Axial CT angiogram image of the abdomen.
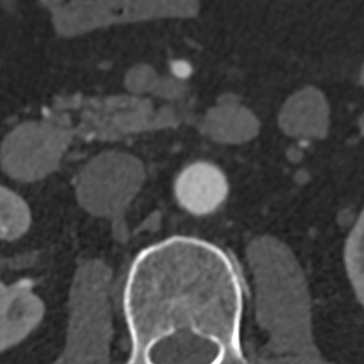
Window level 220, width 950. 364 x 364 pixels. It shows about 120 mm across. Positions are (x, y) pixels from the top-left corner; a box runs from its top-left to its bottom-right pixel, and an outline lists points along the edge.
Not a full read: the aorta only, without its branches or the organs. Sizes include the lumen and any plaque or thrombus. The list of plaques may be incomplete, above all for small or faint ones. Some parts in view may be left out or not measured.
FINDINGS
Abdominal aorta (177, 162)-(226, 214): single lumen, without aneurysm or stenosis, diameter about 17 mm. Lumen: about 390 HU.
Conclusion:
No aneurysm, dissection or stenosis here.